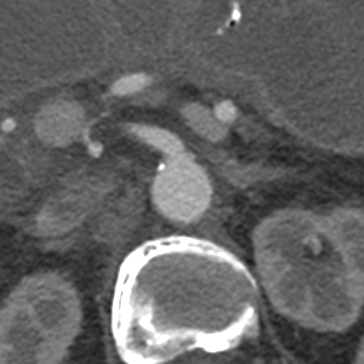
Transverse CT angiography image through the abdomen.
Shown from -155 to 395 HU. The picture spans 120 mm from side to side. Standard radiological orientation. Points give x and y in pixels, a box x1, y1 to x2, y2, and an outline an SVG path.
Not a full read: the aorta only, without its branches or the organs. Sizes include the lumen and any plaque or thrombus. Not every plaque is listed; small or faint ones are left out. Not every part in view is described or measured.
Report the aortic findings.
Abdominal aorta: x1=153 y1=161 x2=209 y2=219
- finding: no aneurysm, dissection or stenosis
- size: 21 x 19 mm
- wall calcification: (x=161, y=167), on the right anterior side